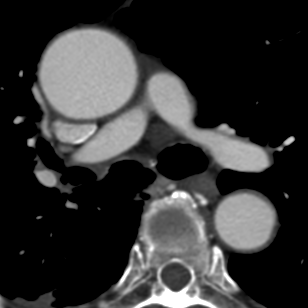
Transverse CT angiogram image through the chest.
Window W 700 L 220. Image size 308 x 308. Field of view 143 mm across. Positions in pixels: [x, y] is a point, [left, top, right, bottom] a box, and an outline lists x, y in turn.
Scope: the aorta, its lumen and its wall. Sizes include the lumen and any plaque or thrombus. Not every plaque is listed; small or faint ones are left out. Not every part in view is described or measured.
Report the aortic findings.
Ascending aorta [39, 30, 136, 118]: mildly dilated, diameter about 43 mm. Lumen: about 350 HU.
Descending thoracic aorta [215, 191, 277, 249]: not aneurysmal, dissected or narrowed, diameter about 28 mm.